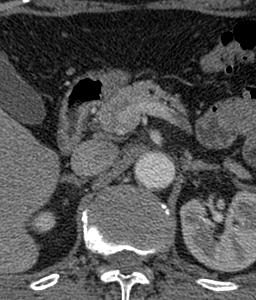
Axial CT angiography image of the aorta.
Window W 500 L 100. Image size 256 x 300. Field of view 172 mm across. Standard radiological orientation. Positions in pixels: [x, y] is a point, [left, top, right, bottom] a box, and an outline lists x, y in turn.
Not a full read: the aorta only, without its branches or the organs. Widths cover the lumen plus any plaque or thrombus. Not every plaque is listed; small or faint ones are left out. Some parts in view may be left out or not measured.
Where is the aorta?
[135, 153, 174, 188].
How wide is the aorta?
27 x 24 mm.
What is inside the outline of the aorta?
Patent lumen: near 190 HU.
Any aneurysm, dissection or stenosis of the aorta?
Not aneurysmal, dissected or narrowed.